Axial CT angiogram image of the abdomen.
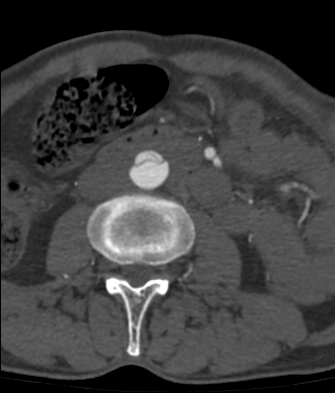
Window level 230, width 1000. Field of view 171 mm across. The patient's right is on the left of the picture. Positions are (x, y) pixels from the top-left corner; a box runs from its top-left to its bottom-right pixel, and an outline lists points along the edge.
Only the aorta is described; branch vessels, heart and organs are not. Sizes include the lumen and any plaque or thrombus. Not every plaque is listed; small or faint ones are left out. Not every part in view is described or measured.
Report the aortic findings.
Abdominal aorta outline (145, 151) (157, 153) (168, 165) (168, 173) (164, 180) (153, 188) (142, 188) (130, 176) (136, 156): dissection, measuring 20 by 19 mm. True lumen: (148, 155), on the anterior side, about 430 HU. False lumen: outline (148, 160) (164, 161) (168, 165) (168, 173) (159, 185) (153, 188) (142, 188) (131, 178) (130, 170) (135, 164), about 490 HU.